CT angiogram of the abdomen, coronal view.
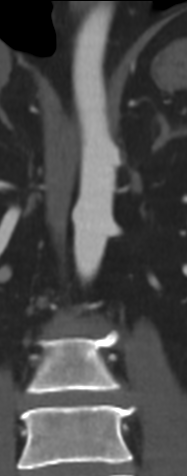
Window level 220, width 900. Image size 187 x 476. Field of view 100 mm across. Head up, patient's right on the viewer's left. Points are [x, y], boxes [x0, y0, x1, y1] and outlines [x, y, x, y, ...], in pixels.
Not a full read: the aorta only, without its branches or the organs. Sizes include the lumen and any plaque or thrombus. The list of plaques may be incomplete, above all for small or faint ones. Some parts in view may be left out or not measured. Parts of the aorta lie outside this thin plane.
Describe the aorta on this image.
Aorta from the descending thoracic part to the abdominal part outline [99, 7, 107, 7, 108, 10, 99, 73, 107, 133, 116, 148, 116, 165, 113, 167, 111, 194, 112, 228, 94, 270, 89, 276, 84, 276, 76, 258, 73, 219, 73, 211, 81, 194, 83, 161, 83, 126, 74, 66, 79, 34]: not aneurysmal, dissected or narrowed, greatest width here about 20 mm.